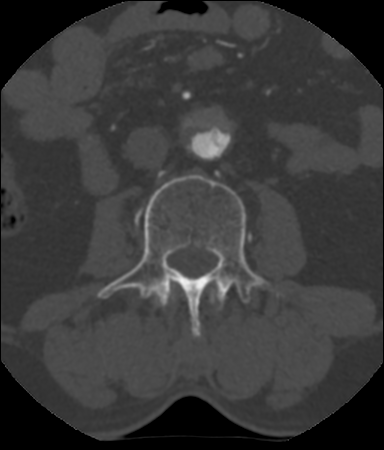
CT angiography of the abdomen, axial slice.
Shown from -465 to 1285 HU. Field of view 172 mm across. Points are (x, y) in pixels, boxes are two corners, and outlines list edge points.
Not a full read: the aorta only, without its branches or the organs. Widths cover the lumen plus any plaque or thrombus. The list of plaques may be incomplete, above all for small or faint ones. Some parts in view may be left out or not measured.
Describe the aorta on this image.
Abdominal aorta (180, 108)-(236, 158): dissection, measuring 26 by 22 mm. True lumen: outline (214, 127) (224, 134) (229, 134) (230, 140) (218, 156) (203, 158) (191, 149) (192, 137), on the posterior side. False lumen: (199, 121), on the anterior side, near 110 HU.